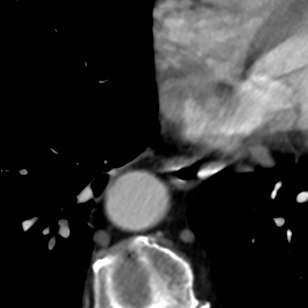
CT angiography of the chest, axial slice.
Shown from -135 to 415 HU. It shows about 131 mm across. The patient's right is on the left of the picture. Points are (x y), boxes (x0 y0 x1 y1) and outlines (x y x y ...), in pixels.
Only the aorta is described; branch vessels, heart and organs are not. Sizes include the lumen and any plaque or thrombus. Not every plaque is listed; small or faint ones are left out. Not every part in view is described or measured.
Aorta:
Descending aorta outline (130 171 145 171 151 174 166 187 168 195 168 206 163 216 141 230 124 229 115 224 107 214 107 189 122 174): not aneurysmal, dissected or narrowed, measuring 27 by 25 mm.
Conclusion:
No aneurysm, dissection or stenosis here.